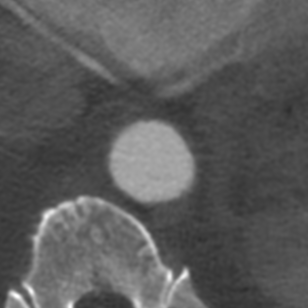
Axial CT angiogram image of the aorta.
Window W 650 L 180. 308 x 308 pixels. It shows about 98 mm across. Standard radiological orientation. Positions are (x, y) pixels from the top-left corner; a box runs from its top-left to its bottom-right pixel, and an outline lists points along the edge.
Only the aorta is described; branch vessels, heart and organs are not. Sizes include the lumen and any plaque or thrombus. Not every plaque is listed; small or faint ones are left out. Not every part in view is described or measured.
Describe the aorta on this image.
Aorta (111, 121)-(192, 200): not aneurysmal, dissected or narrowed, about 26 mm across. Patent lumen: near 270 HU.